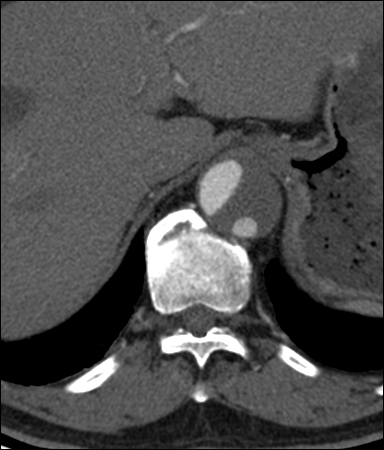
CT angiogram of the aorta, axial slice.
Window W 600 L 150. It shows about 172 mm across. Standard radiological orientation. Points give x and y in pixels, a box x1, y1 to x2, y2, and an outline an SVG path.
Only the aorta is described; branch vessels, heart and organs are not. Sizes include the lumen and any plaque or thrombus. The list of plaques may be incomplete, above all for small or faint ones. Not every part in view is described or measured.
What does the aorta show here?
[{"segment": "aorta", "location": "outline M224 159H242L254 165L270 178L278 192L279 214L276 220L255 236H237L230 233L210 222L201 209L197 199L198 177L205 167Z", "finding": "dissection, with two lumens", "size": "measuring 40 by 32 mm", "true lumen": "(x=219, y=183), on the right anterior side, near 260 HU", "false lumen": "outline M245 220L255 225L254 231L237 234L234 225H239Z, on the posterior side, near 220 HU", "non-calcified plaque or thrombus": "outline M238 159L262 170L270 178L279 195V214L276 220L259 234H255L257 226L247 217L234 223L233 233L207 219V216H212L222 207L239 186L243 171Z, along the left wall"}]